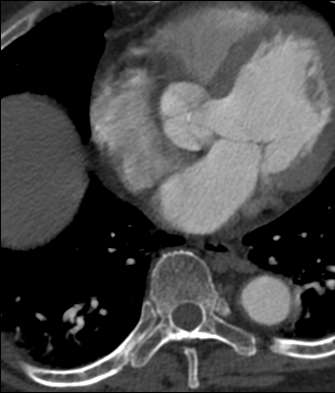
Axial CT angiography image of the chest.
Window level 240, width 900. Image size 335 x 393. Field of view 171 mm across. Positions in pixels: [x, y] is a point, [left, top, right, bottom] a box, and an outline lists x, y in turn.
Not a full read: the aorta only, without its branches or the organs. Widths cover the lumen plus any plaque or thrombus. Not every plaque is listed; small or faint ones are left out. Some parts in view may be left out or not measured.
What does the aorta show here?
Descending aorta: [236, 274, 295, 326]
- finding: single lumen, without aneurysm or stenosis
- size: diameter about 29 mm
- patent lumen: outline [262, 275, 272, 276, 285, 283, 289, 288, 290, 295, 294, 297, 294, 305, 290, 307, 290, 312, 283, 320, 275, 324, 262, 324, 251, 319, 239, 302, 244, 287, 252, 279], about 340 HU